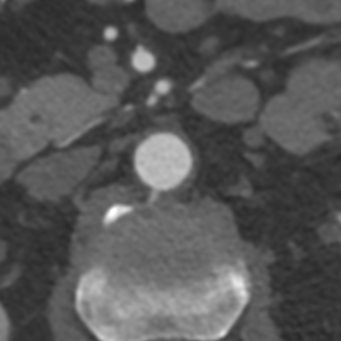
CT angiogram of the abdomen, axial slice.
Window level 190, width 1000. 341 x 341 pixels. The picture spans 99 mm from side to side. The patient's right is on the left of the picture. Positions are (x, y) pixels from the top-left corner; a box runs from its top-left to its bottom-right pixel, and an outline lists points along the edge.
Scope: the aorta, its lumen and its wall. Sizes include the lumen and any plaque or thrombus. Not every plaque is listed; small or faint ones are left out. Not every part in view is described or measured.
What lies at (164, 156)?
Patent lumen of the abdominal aorta.
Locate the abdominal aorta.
Outline (158, 128) (179, 131) (195, 149) (198, 170) (183, 190) (156, 190) (146, 185) (134, 168) (134, 152) (139, 143).
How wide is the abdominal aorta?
Diameter about 19 mm.
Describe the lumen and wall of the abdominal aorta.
Patent lumen: outline (153, 133) (172, 133) (188, 147) (191, 168) (179, 185) (159, 187) (158, 176) (141, 177) (134, 168) (134, 152).
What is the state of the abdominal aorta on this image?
Not aneurysmal, dissected or narrowed.